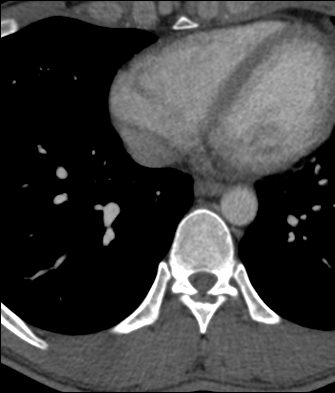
Transverse CT angiogram image through the chest.
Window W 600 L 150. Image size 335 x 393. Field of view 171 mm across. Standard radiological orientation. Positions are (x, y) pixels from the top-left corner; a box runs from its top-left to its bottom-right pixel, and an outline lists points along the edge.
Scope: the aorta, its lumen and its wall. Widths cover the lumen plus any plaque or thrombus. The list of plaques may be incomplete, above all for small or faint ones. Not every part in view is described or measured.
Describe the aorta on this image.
Descending aorta outline (234, 189) (247, 190) (254, 196) (256, 202) (252, 218) (245, 223) (233, 223) (221, 212) (223, 196): unremarkable, about 18 mm across.